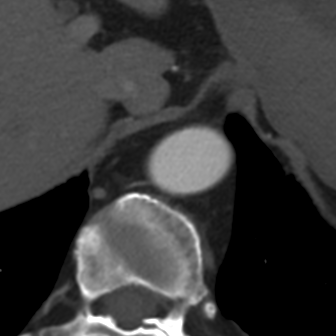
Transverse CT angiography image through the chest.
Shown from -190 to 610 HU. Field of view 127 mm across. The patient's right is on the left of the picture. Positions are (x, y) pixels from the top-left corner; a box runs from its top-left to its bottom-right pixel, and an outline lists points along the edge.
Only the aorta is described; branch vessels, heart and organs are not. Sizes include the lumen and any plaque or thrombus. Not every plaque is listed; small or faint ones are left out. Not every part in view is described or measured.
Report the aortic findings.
[{"segment": "descending aorta", "location": "(151, 128)-(230, 193)", "finding": "not aneurysmal, dissected or narrowed", "size": "about 24 mm wide, cut at a slant"}]